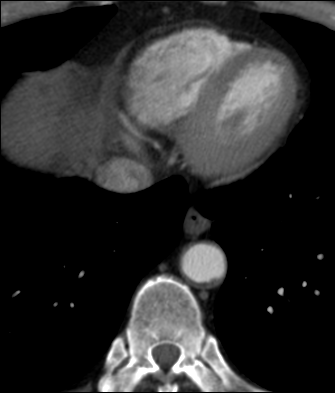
Transverse CT angiography image through the chest.
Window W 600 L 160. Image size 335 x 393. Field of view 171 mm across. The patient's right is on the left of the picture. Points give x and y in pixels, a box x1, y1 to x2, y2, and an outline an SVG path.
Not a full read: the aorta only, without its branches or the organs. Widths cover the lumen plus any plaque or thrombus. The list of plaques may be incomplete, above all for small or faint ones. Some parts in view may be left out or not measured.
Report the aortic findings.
Descending thoracic aorta: x1=182 y1=244 x2=224 y2=285
- finding: no aneurysm, dissection or stenosis
- size: diameter about 22 mm
- non-calcified plaque or thrombus: (x=213, y=281), on the left posterior side